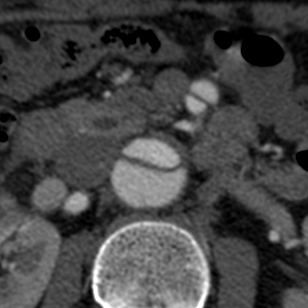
CT angiogram of the abdomen, axial slice.
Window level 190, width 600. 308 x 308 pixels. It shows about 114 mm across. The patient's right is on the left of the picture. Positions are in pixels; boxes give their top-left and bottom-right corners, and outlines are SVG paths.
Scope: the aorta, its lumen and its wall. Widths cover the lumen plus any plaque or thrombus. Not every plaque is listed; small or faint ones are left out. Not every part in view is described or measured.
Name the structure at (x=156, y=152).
True lumen of the abdominal aorta.
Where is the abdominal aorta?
x1=113 y1=140 x2=182 y2=204.
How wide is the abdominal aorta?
Diameter about 25 mm.
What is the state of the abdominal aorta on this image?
Dissection.
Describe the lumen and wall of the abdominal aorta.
True lumen: outline M135 140L164 143L177 154V164L159 166L141 157L128 155L125 150Z, along the anterior wall. False lumen: outline M119 161L151 170L159 176L182 170L179 189L160 204H146L144 200L142 204L128 202L117 193L113 183V171Z, along the posterior wall, about 250 HU.